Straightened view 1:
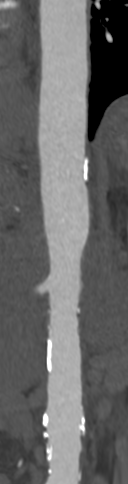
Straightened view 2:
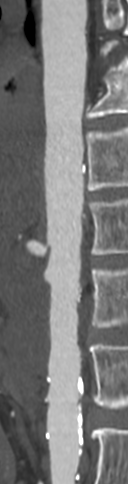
Straightened (curved planar) CT angiogram reformats of the aorta in two planes at right angles.
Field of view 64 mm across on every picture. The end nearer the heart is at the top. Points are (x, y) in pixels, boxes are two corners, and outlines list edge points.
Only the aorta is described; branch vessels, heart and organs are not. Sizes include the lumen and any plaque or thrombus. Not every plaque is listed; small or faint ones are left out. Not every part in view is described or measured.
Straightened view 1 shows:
Aorta from the descending thoracic part to the abdominal part (35, 0)-(91, 483): single lumen, without aneurysm or stenosis, greatest width here about 24 mm. Non-calcified wall material: (82, 455). Calcified plaque: (45, 418); (46, 434); (49, 346); (49, 457); (82, 427); (85, 168).
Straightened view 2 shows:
Aorta from the descending thoracic part to the abdominal part (41, 0)-(89, 483): single lumen, without aneurysm or stenosis, up to about 23 mm wide on this picture. Non-calcified wall material: (47, 450). Calcified plaque: (80, 385); (81, 440); (83, 168).
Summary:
No aneurysm, dissection or stenosis here. Atherosclerosis, with calcified plaque and non-calcified plaque or thrombus.